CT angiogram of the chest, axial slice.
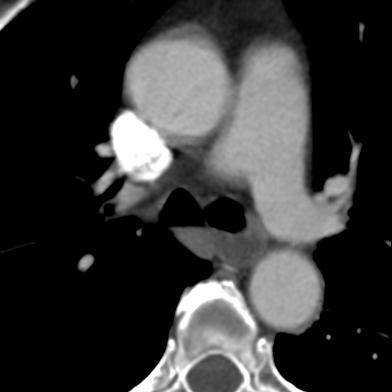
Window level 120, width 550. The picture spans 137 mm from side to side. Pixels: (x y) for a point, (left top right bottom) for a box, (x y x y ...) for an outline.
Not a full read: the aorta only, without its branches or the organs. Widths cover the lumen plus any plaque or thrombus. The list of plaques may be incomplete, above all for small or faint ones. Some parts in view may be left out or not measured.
FINDINGS
Ascending aorta (126 29 234 137): borderline in width, below aneurysm size; no dissection or stenosis, diameter about 37 mm. Lumen: near 210 HU. Non-calcified plaque or thrombus: (202 37), on the anterior side, near 60 HU.
Descending aorta (250 249 320 328): no aneurysm, dissection or stenosis, about 26 mm across.
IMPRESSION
Borderline calibre of the ascending aorta. Atherosclerosis, with non-calcified plaque or thrombus.